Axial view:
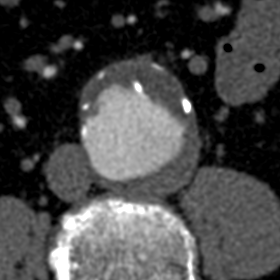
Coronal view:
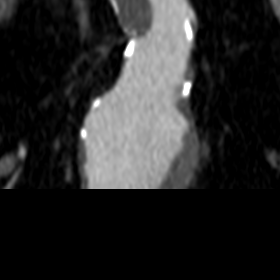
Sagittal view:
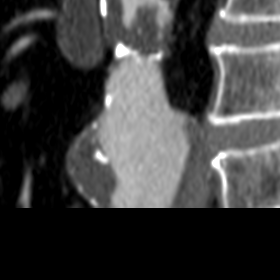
Enlarged CT angiography views of one spot on the aorta in three planes.
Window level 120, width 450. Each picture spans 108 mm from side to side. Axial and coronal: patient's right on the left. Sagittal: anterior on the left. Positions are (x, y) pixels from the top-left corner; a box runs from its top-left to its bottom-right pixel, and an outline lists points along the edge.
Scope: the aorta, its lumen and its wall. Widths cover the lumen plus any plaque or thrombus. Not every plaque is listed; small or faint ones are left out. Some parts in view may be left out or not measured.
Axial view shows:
Abdominal aorta (81, 61)-(198, 198): aneurysm, 56 x 44 mm. Contrast-filled lumen: outline (113, 85) (147, 95) (153, 104) (163, 107) (183, 128) (179, 150) (170, 159) (156, 169) (124, 179) (102, 176) (93, 167) (83, 139) (86, 120) (99, 113) (99, 97), near 200 HU. Non-calcified wall material: (172, 98). Calcified plaque: (187, 106), along the left anterior wall.
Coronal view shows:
Abdominal aorta (79, 0)-(199, 188): aneurysmal dilatation, greatest width here about 41 mm. Contrast-filled lumen: (134, 135). Non-calcified wall material: (141, 12); (177, 176). Calcified plaque: (131, 44); (187, 86); (189, 28).
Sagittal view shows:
Abdominal aorta (70, 0)-(213, 207): aneurysm, greatest width here about 41 mm. Contrast-filled lumen: (146, 144). Non-calcified wall material: (95, 173); (193, 186). Calcified plaque: (108, 100).
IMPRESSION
Aneurysm of the abdominal aorta. Calcified and non-calcified wall material.